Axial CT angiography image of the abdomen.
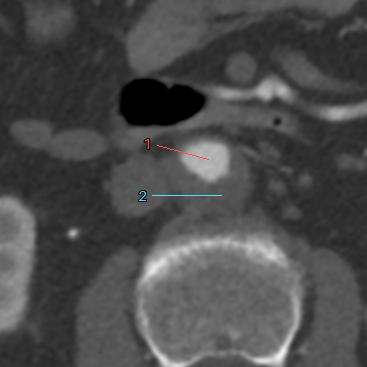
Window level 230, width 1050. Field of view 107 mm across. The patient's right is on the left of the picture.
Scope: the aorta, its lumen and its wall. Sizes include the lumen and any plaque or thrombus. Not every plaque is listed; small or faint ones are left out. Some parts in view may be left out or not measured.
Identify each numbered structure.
1. Contrast-filled lumen of the abdominal aorta.
2. Wall thickening in the abdominal aorta.
Non-enhancing wall thickening of the abdominal aorta.